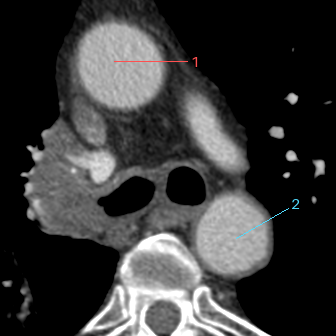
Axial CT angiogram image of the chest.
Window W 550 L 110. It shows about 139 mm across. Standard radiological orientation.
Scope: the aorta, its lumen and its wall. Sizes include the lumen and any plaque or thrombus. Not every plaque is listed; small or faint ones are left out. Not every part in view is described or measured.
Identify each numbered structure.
1. Lumen of the ascending aorta.
2. Lumen of the descending aorta.
Borderline calibre of the ascending aorta. Mild dilatation of the descending aorta. Atherosclerosis, with non-calcified plaque or thrombus.